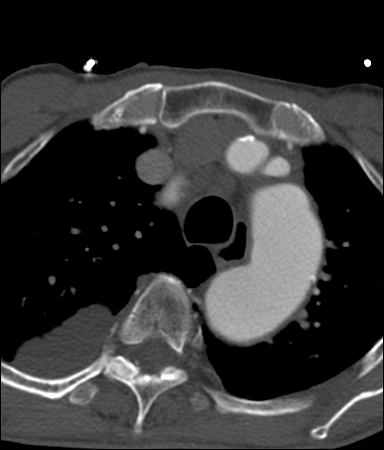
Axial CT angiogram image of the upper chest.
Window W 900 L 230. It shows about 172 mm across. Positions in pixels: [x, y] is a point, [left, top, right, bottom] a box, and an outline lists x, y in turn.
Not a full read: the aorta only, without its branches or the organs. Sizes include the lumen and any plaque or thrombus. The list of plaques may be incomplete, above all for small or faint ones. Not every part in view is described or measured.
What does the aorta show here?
Aortic arch outline [282, 183, 295, 185, 306, 195, 309, 208, 320, 227, 321, 257, 315, 281, 309, 287, 303, 301, 275, 329, 249, 341, 229, 339, 210, 326, 206, 308, 207, 291, 219, 273, 244, 266, 251, 261, 252, 195, 258, 189]: partly aneurysmal, cut lengthwise, about 33 mm wide. Calcified plaque: [312, 277].